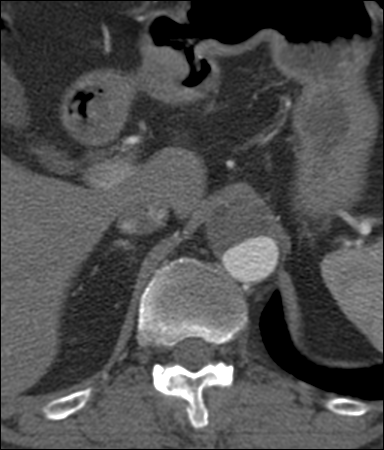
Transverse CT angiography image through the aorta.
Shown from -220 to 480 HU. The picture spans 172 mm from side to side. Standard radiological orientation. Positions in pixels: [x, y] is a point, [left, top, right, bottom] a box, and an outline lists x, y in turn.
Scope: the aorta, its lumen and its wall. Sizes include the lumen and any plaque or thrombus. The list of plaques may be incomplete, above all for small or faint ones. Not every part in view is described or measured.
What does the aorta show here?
[{"segment": "aorta", "location": "outline [234, 201, 251, 204, 270, 226, 276, 238, 276, 262, 272, 270, 251, 282, 243, 282, 227, 271, 215, 256, 207, 236, 207, 227, 213, 215, 222, 206]", "finding": "dissected segment", "size": "about 28 mm wide, cut at a slant", "true lumen": "outline [257, 237, 273, 240, 276, 246, 276, 262, 267, 275, 259, 279, 242, 281, 230, 274, 222, 257, 234, 246], along the left posterior wall, near 250 HU", "non-calcified wall material": "outline [234, 201, 251, 204, 270, 226, 275, 238, 262, 235, 250, 237, 227, 249, 221, 259, 218, 259, 207, 236, 207, 227, 210, 219, 222, 206], along the right anterior wall"}]